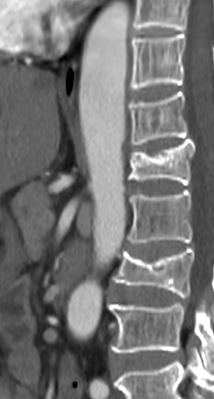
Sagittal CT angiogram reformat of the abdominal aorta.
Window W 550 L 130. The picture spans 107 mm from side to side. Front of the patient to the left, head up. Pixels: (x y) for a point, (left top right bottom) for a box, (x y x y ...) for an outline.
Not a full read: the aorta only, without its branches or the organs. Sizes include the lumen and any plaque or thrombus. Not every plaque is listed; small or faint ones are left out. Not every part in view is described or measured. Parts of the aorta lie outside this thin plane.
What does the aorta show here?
Aorta from the descending thoracic part to the abdominal part (81 5 127 261): no aneurysm, dissection or stenosis, greatest width here about 22 mm.
Abdominal aorta (69 283 100 334): not aneurysmal, dissected or narrowed, greatest width here about 14 mm.